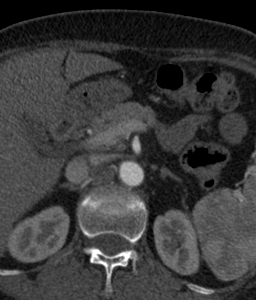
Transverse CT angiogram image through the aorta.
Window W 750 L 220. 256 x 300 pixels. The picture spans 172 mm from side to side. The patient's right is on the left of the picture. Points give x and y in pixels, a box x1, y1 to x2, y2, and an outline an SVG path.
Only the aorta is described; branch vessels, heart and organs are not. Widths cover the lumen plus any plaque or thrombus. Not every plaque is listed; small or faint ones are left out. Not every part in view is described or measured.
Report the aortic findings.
Aorta x1=120 y1=162 x2=142 y2=185: single lumen, without aneurysm or stenosis, measuring 18 by 14 mm. Contrast-filled lumen: about 350 HU.